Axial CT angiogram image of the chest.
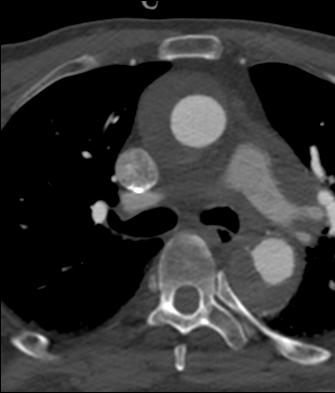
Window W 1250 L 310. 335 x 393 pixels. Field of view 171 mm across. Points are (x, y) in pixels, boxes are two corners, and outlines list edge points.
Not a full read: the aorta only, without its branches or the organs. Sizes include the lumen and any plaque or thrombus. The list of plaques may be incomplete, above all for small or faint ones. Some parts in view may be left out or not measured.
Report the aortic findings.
Ascending aorta outline (195, 66) (205, 67) (219, 77) (222, 88) (216, 99) (224, 110) (226, 123) (218, 138) (198, 150) (198, 164) (195, 167) (174, 168) (156, 155) (145, 143) (141, 132) (141, 111) (152, 85) (165, 73): non-enhancing wall thickening beside a narrowed lumen, 53 x 42 mm. Lumen: outline (194, 94) (211, 97) (222, 106) (226, 116) (224, 129) (219, 137) (202, 147) (181, 143) (170, 128) (170, 114) (174, 105) (182, 98), on the left side, taking 35% of the vessel's area. Wall thickening: (158, 105).
Descending thoracic aorta outline (270, 237) (281, 238) (290, 247) (294, 256) (292, 272) (281, 284) (282, 290) (286, 294) (286, 304) (278, 311) (254, 308) (244, 299) (231, 262) (231, 255) (235, 250) (251, 250) (262, 240): non-enhancing thickening of the wall, about 31 mm wide, cut at a slant. Lumen: (273, 259), along the left anterior wall, 45% of the cross-section. Wall thickening: outline (237, 249) (249, 251) (252, 264) (266, 287) (279, 287) (286, 294) (286, 304) (281, 309) (264, 311) (252, 307) (244, 299) (231, 262) (231, 255), on the right posterior side, near 70 HU.